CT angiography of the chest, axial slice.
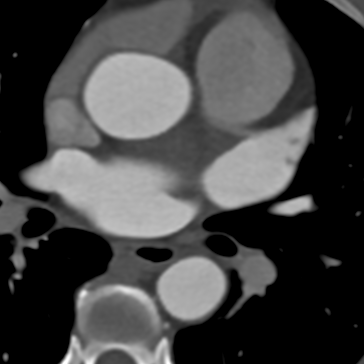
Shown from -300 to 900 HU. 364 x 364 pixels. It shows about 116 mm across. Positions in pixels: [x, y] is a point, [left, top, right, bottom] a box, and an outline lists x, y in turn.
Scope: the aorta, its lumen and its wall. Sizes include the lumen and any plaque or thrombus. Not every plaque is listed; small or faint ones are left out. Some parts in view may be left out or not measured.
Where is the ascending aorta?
Outline [116, 54, 162, 60, 186, 80, 186, 107, 162, 131, 146, 137, 112, 135, 93, 118, 86, 105, 86, 89, 95, 71].
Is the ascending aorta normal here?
Not aneurysmal, dissected or narrowed.
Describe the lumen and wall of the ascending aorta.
Contrast-filled lumen: about 510 HU.
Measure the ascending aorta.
33 x 27 mm.
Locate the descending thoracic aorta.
Outline [186, 259, 206, 259, 222, 275, 219, 298, 204, 313, 194, 317, 175, 315, 160, 294, 162, 276].
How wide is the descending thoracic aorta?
Diameter about 19 mm.
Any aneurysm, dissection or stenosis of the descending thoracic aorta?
Unremarkable.
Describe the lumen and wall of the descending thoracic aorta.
Contrast-filled lumen: about 490 HU.